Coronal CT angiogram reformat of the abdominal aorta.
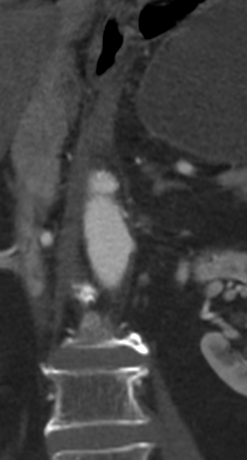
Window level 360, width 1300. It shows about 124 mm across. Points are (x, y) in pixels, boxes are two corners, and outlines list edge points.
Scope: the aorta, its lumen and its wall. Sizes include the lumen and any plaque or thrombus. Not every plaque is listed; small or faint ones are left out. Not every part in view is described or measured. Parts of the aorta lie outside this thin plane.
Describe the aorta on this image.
Abdominal aorta outline (96, 170) (110, 170) (109, 174) (113, 179) (120, 181) (116, 189) (107, 194) (113, 203) (120, 203) (120, 209) (124, 211) (121, 219) (133, 243) (128, 262) (117, 284) (103, 283) (93, 269) (87, 251) (83, 216) (86, 212) (86, 203) (91, 195) (89, 180): no aneurysm, dissection or stenosis, up to about 22 mm wide on this picture.